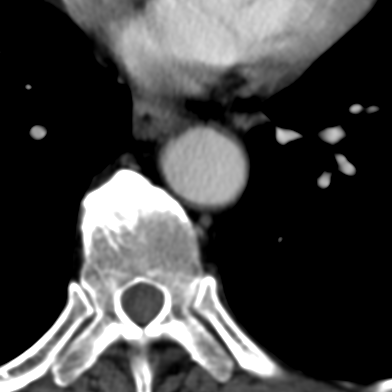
Axial CT angiography image of the chest.
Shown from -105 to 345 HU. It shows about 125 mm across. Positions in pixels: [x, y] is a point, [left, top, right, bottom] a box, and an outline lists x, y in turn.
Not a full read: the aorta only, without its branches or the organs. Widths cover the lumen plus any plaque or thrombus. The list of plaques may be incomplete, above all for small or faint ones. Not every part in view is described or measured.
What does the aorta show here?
Descending thoracic aorta outline [190, 130, 212, 130, 237, 147, 244, 162, 244, 180, 229, 200, 191, 200, 167, 178, 167, 149]: no aneurysm, dissection or stenosis, about 25 mm across. Patent lumen: about 200 HU.